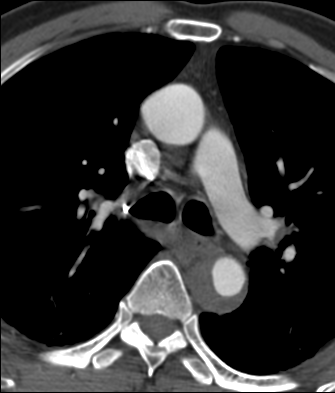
CT angiogram of the chest, axial slice.
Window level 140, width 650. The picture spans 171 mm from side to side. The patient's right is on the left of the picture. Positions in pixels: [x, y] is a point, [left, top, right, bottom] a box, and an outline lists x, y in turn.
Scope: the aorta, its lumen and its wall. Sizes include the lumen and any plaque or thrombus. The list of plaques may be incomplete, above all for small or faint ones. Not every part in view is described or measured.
Findings:
Ascending aorta outline [176, 84, 192, 88, 201, 100, 203, 109, 201, 128, 192, 140, 185, 143, 170, 143, 160, 139, 149, 128, 143, 114, 143, 105, 149, 97, 169, 85]: single lumen, without aneurysm or stenosis, 31 x 30 mm. Patent lumen: about 310 HU.
Descending aorta outline [218, 254, 232, 254, 240, 259, 247, 268, 247, 292, 244, 299, 228, 312, 212, 312, 203, 307, 197, 301, 191, 286, 191, 274, 199, 263]: non-enhancing thickening of the wall that narrows the lumen, about 30 mm across. Patent lumen: outline [222, 258, 233, 259, 243, 272, 244, 281, 239, 291, 232, 295, 220, 294, 214, 285, 212, 269, 215, 263], on the left anterior side, taking 35% of the vessel's area, about 310 HU. Wall thickening: [204, 287], on the right posterior side, about 50 HU.
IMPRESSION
Non-enhancing wall thickening of the descending aorta.